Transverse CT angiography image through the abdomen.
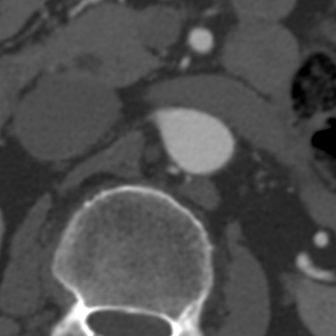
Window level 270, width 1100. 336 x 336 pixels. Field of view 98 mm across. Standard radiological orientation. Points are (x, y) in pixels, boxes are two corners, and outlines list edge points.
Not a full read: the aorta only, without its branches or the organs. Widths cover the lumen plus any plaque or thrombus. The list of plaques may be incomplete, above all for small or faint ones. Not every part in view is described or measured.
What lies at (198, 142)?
Lumen of the abdominal aorta.
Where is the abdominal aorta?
Outline (169, 109) (193, 109) (217, 119) (231, 135) (229, 158) (207, 173) (190, 173) (180, 168) (168, 152) (163, 131) (163, 115).
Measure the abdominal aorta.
Short axis about 18 mm (oblique cut).
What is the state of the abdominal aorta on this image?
No aneurysm, dissection or stenosis.
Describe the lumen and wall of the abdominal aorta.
Lumen: near 420 HU.